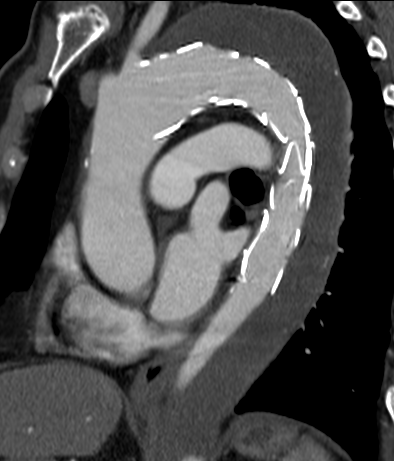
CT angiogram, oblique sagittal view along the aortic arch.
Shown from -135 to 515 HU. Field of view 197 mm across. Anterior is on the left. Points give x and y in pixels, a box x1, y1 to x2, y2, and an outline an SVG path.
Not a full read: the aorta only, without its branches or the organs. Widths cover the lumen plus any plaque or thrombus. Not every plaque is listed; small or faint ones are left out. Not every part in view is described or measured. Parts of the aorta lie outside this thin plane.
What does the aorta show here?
Ascending aorta x1=82 y1=60 x2=171 y2=219: borderline calibre; not dissected or narrowed, greatest width here about 36 mm.
Aorta from the arch to the descending thoracic part x1=141 y1=3 x2=353 y2=460: dissection, greatest width here about 52 mm. True lumen: (x=189, y=79). Non-calcified plaque or thrombus: outline M206 3L264 5L311 20L347 85L350 165L336 251L325 256L331 261L328 274L303 321L232 403L205 459L162 460L159 446L165 443L158 432L169 386L185 388L280 283L313 188L306 103L267 59L207 41L149 56L179 20Z. A stent is in place; its struts show as bright spots around the lumen.